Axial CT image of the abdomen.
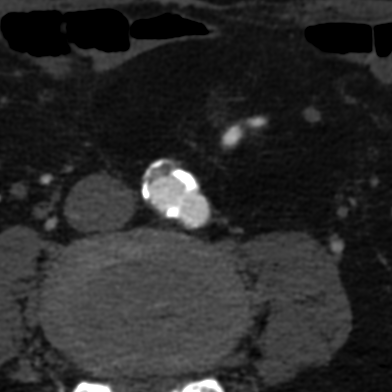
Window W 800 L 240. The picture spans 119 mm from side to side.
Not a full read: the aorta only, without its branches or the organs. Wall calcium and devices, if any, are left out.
The image passes through the abdominal aorta near its bifurcation.
Arterial phase. Attenuation in the aorta is near 390 HU.